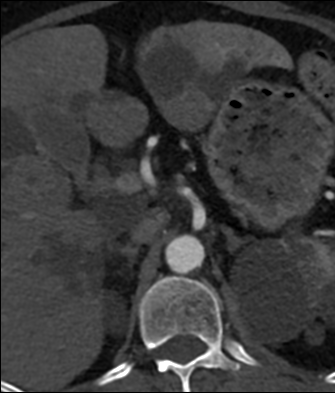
Transverse CT angiography image through the aorta.
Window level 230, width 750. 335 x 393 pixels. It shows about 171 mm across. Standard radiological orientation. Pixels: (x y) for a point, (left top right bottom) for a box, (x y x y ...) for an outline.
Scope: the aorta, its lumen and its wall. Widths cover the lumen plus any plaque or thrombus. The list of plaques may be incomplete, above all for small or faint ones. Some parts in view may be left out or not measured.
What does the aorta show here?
Aorta: (166 236 203 273)
- finding: no aneurysm, dissection or stenosis
- size: about 19 mm across
- patent lumen: near 340 HU